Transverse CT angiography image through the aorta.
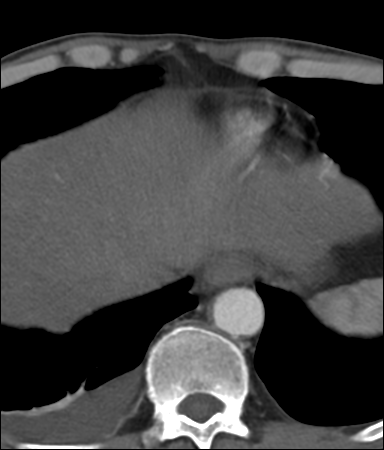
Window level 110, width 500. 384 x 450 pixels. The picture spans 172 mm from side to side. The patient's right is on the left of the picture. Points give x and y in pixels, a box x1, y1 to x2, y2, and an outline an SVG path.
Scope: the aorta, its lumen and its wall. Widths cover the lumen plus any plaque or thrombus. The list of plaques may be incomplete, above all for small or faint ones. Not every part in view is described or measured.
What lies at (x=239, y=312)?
Contrast-filled lumen of the aorta.
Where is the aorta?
Outline M233 285L248 288L260 302L261 322L254 332L239 336L227 335L213 323L210 308L215 295Z.
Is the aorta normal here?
No aneurysm, dissection or stenosis.
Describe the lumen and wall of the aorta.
Contrast-filled lumen: about 210 HU.
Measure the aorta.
Measuring 24 by 23 mm.